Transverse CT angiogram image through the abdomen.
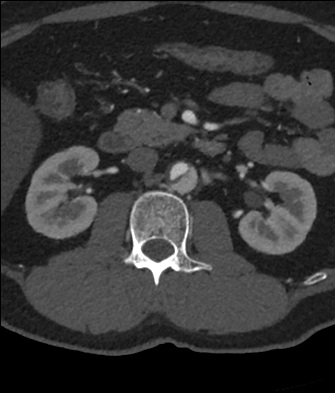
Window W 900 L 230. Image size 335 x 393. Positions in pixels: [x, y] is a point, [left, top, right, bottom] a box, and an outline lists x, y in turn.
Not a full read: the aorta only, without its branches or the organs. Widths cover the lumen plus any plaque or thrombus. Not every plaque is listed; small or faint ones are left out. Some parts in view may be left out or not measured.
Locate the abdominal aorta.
[170, 162, 195, 193].
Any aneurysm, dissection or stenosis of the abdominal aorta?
Dissection.
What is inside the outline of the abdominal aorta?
True lumen: [177, 169], on the right anterior side. False lumen: outline [192, 168, 195, 171, 194, 186, 184, 193, 179, 192, 177, 189, 172, 189, 172, 185, 180, 181, 182, 177, 189, 177, 187, 173, 183, 171, 185, 169, 187, 173], along the left posterior wall, about 250 HU.